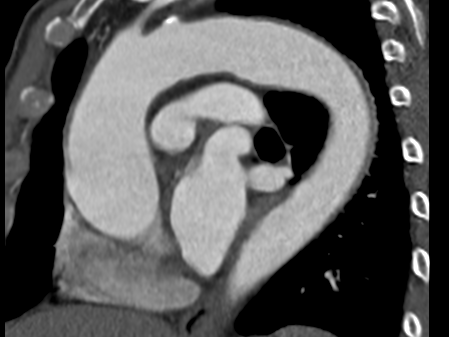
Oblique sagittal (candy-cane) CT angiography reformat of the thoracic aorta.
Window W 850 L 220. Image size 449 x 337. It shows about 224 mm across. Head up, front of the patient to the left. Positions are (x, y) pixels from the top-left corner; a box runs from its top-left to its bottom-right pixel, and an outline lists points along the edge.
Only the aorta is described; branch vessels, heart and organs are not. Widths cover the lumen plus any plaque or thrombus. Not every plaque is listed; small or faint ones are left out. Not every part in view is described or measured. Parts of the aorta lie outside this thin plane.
FINDINGS
Aorta from the ascending part to the descending thoracic part (66, 17)-(369, 297): wider than usual in the arch, greatest width here about 39 mm. Non-calcified wall material: (280, 22); (296, 27); (353, 69). Calcified plaque: (169, 22).
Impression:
Mild dilatation of the aortic arch. Atherosclerosis, with calcified and non-calcified wall material.